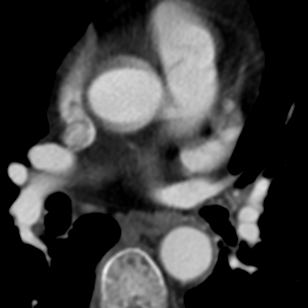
CT angiogram of the chest, axial slice.
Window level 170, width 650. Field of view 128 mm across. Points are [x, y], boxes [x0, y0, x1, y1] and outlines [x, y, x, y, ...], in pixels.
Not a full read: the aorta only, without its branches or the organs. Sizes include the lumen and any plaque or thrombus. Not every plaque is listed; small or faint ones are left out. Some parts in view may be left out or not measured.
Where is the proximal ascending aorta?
[89, 67, 160, 123].
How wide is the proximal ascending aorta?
About 23 mm wide, cut at a slant.
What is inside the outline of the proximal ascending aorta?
Lumen: about 350 HU.
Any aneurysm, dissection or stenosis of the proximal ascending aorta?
Single lumen, without aneurysm or stenosis.
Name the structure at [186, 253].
Lumen of the descending aorta.
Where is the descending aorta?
[163, 229, 210, 277].
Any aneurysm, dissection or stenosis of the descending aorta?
No aneurysm, dissection or stenosis.
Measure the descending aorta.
21 x 20 mm.
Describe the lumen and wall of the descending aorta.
Lumen: near 340 HU.